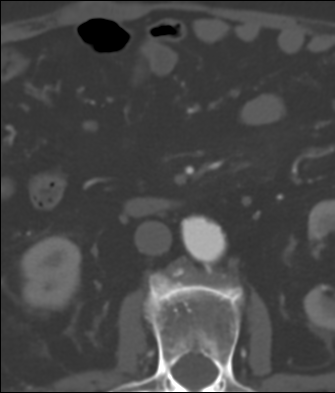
Axial CT angiogram image of the abdomen.
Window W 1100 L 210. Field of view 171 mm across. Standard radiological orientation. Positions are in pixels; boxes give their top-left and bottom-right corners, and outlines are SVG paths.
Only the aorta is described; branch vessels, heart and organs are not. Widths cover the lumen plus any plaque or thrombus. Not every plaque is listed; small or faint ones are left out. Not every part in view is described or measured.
FINDINGS
Abdominal aorta x1=181 y1=217 x2=224 y2=261: single lumen, without aneurysm or stenosis, short axis about 20 mm (oblique cut).
Impression:
No aneurysm, dissection or stenosis here.